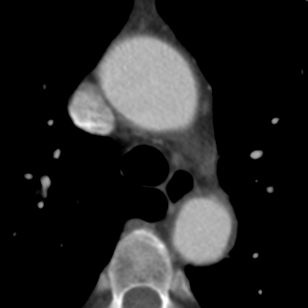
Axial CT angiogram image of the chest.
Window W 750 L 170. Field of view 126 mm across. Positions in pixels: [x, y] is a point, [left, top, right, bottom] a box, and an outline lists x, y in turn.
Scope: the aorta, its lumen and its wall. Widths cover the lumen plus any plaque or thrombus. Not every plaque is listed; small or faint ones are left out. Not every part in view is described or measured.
FINDINGS
Ascending aorta [100, 36, 195, 130]: borderline calibre; not dissected or narrowed, about 35 mm wide, cut at a slant.
Descending aorta [170, 188, 233, 265]: not aneurysmal, dissected or narrowed, about 29 mm across. Contrast-filled lumen: outline [193, 198, 215, 198, 228, 212, 230, 234, 222, 255, 215, 260, 188, 260, 174, 246, 178, 213], about 310 HU. Non-calcified plaque or thrombus: [203, 193], along the anterior wall.
Conclusion:
Borderline calibre of the ascending aorta. Atherosclerosis, with non-calcified plaque or thrombus.